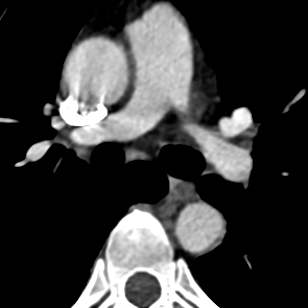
Axial CT angiogram image of the chest.
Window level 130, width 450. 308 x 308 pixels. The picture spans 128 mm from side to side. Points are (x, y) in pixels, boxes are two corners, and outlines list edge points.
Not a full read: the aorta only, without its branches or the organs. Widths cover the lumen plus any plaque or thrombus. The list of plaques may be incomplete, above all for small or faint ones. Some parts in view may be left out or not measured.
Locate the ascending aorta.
(64, 37)-(127, 103).
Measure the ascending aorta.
Measuring 28 by 27 mm.
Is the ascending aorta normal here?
Normal.
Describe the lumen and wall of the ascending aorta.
Lumen: near 240 HU.
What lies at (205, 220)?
Lumen of the descending thoracic aorta.
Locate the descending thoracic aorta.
(175, 203)-(223, 252).
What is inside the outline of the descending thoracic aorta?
Lumen: near 220 HU.
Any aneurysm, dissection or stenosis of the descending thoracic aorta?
No aneurysm, dissection or stenosis.
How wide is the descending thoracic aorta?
21 x 20 mm.